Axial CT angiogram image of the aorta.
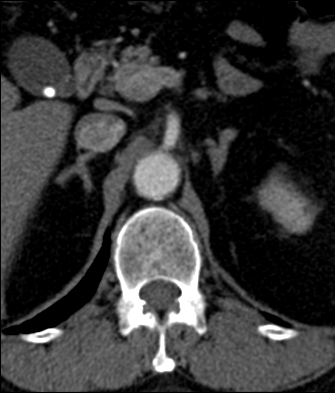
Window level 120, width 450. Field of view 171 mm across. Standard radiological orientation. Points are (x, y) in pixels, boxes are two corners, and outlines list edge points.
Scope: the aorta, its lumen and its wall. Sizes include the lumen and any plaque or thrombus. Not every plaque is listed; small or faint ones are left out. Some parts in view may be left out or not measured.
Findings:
Aorta (135, 153)-(177, 199): single lumen, without aneurysm or stenosis, about 23 mm across. Contrast-filled lumen: near 200 HU.
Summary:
No aneurysm, dissection or stenosis here.